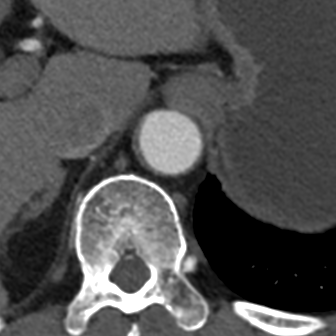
CT angiogram of the aorta, axial slice.
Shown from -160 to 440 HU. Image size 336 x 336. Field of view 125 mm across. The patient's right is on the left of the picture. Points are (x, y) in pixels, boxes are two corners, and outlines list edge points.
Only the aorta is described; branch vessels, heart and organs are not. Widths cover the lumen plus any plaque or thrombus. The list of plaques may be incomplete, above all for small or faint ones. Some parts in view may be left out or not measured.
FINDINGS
Aorta outline (161, 108) (187, 111) (201, 124) (205, 134) (205, 151) (201, 161) (190, 172) (179, 177) (152, 174) (139, 161) (135, 151) (135, 134) (139, 124) (152, 111): no aneurysm, dissection or stenosis, diameter about 26 mm. Contrast-filled lumen: outline (154, 113) (175, 113) (194, 126) (199, 146) (194, 159) (183, 170) (166, 172) (148, 161) (141, 145) (142, 128). Non-calcified wall material: (144, 161), nearly circumferential.
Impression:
No aneurysm, dissection or stenosis here. Atherosclerosis, with non-calcified plaque or thrombus.